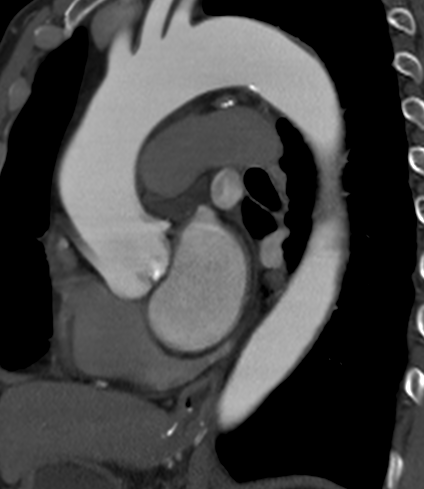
CT angiography, oblique sagittal view along the aortic arch.
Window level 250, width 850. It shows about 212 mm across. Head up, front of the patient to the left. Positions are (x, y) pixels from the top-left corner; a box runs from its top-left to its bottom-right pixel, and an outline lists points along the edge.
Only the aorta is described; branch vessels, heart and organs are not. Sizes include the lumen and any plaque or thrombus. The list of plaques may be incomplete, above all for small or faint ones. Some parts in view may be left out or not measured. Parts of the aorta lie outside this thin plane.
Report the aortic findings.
Aorta from the ascending part to the descending thoracic part outline (185, 18) (193, 28) (214, 18) (253, 20) (313, 58) (334, 94) (334, 149) (323, 154) (286, 112) (242, 84) (206, 89) (167, 112) (142, 138) (133, 161) (141, 212) (105, 247) (92, 249) (61, 194) (67, 151) (107, 77) (112, 51) (128, 44) (136, 53) (145, 35) (165, 35): wider than usual in the arch, greatest width here about 36 mm. Calcified plaque: (252, 87).
Descending aorta outline (330, 223) (332, 229) (334, 223) (337, 266) (331, 299) (321, 321) (280, 379) (240, 417) (224, 422) (220, 406) (244, 350) (284, 297) (311, 251) (318, 231): not aneurysmal, dissected or narrowed, greatest width here about 24 mm.